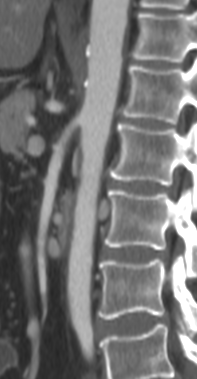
Sagittal CT angiogram reformat of the abdominal aorta.
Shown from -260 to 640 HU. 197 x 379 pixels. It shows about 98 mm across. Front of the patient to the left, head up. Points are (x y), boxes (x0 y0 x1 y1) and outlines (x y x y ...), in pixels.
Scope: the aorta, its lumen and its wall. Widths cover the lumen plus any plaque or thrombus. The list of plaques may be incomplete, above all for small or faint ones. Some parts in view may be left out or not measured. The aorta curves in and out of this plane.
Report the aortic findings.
Aorta from the descending thoracic part to the abdominal part outline (90 0 129 0 129 16 122 39 127 45 109 125 111 140 105 143 96 191 89 280 92 338 88 339 78 336 72 320 66 318 66 297 74 211 83 161 77 133 85 103 83 83 88 69 83 55 90 41): not aneurysmal, dissected or narrowed, greatest width here about 18 mm. Non-calcified plaque or thrombus: (68 313), near 60 HU. Wall calcification: (86 83); (88 53).